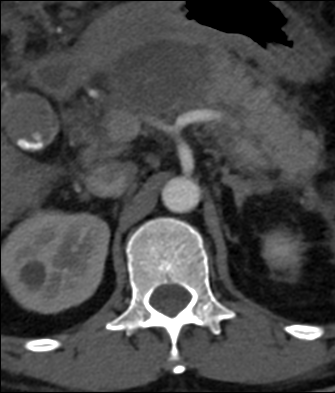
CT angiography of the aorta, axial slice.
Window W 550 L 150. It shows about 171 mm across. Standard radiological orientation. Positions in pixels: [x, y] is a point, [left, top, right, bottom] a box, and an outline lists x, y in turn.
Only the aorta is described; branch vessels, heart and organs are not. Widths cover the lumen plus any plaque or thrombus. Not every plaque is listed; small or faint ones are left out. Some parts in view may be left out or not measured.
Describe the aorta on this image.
Aorta [162, 178, 198, 211]: unremarkable, diameter about 18 mm. Contrast-filled lumen: near 240 HU.